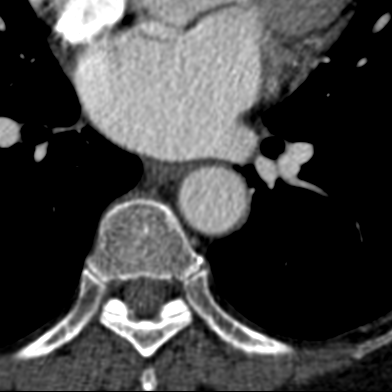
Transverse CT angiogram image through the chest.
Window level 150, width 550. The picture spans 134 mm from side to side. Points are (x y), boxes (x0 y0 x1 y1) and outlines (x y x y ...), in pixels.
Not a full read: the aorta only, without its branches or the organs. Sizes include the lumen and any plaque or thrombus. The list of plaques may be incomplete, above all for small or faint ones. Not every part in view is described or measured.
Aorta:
Descending aorta (180 167 244 233): normal, 23 x 22 mm. Patent lumen: about 240 HU.
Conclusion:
Normal aorta here.